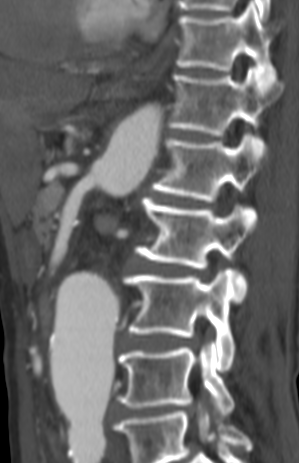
CT angiography of the abdomen, sagittal view.
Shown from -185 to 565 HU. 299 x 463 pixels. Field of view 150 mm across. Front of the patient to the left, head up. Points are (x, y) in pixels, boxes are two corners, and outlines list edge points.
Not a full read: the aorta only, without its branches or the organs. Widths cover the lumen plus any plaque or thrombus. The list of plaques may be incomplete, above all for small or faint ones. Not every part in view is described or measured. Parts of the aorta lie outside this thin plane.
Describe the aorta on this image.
Abdominal aorta outline (145, 105) (155, 105) (160, 110) (157, 153) (148, 172) (137, 187) (121, 196) (114, 196) (94, 186) (94, 161) (103, 155) (118, 123): no dissection or stenosis seen; the true width is hard to judge on this cut, greatest width here about 24 mm.
Abdominal aorta outline (84, 270) (103, 278) (117, 293) (118, 298) (118, 322) (113, 336) (113, 382) (102, 417) (66, 417) (60, 411) (51, 382) (50, 335) (54, 329) (58, 289) (69, 275) (81, 273): aneurysm, up to about 32 mm wide on this picture. Calcified plaque: (53, 338).